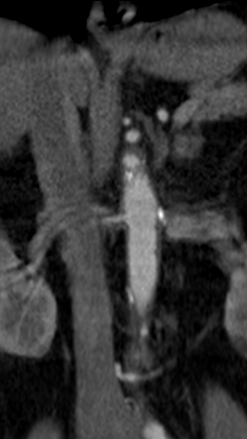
CT angiography of the abdomen, coronal view.
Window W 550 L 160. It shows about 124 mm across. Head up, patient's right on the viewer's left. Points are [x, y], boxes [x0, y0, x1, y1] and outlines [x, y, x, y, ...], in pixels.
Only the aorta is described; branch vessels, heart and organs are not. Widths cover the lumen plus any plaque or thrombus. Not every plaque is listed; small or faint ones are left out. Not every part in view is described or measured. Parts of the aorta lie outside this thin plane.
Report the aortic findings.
Abdominal aorta outline [126, 158, 135, 158, 137, 172, 146, 175, 155, 205, 161, 208, 159, 221, 154, 223, 158, 228, 156, 247, 159, 248, 154, 284, 127, 284, 130, 280, 130, 235, 119, 218, 126, 211, 127, 180, 123, 173, 130, 169, 125, 164]: no aneurysm, dissection or stenosis, greatest width here about 16 mm. Calcified plaque: [160, 214].